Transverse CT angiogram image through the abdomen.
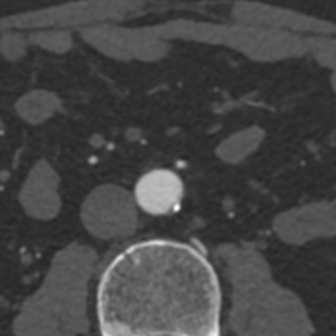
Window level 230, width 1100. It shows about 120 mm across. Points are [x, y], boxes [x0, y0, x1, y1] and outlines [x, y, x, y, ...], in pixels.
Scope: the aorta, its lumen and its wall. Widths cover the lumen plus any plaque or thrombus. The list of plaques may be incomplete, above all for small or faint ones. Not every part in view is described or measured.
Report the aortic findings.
[{"segment": "abdominal aorta", "location": "[136, 169, 182, 213]", "finding": "single lumen, without aneurysm or stenosis", "size": "diameter about 17 mm", "calcified plaque": "[176, 207], along the left posterior wall"}]